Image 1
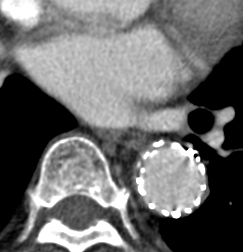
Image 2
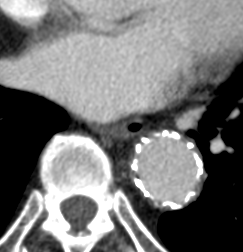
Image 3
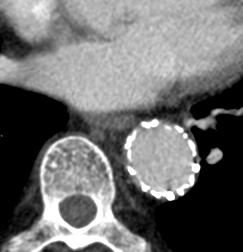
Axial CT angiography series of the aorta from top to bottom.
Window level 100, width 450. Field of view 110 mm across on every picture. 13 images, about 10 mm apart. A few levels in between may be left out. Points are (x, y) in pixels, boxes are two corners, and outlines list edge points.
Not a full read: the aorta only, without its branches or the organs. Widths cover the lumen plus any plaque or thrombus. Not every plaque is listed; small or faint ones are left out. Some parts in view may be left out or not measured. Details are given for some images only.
Image 3. Descending thoracic aorta (131, 124)-(191, 188): no aneurysm, dissection or stenosis, about 29 mm across. Bright stent struts ring the lumen.
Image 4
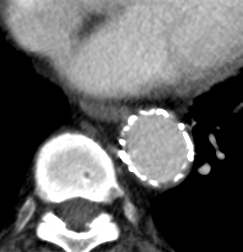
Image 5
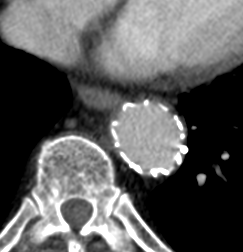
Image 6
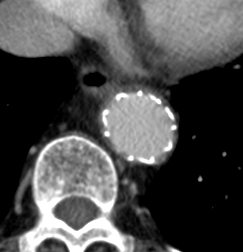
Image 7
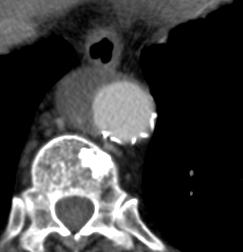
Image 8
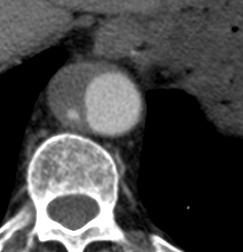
Image 8. Aorta (52, 64)-(139, 133): dissection, with two lumens, measuring 41 by 30 mm. True lumen: (112, 104), on the left side. False lumen: (72, 113), on the right posterior side, near 160 HU. Non-calcified plaque or thrombus: (69, 89), on the right side.
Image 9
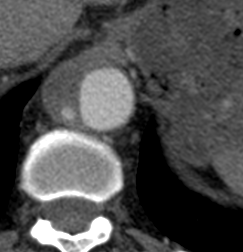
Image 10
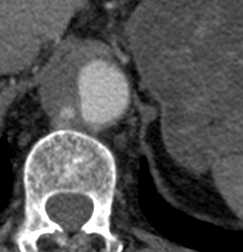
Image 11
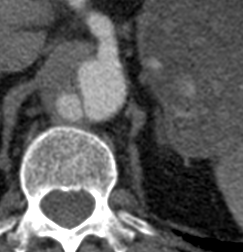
Image 11. Aorta (45, 57)-(124, 123): dissection, with two lumens, 38 x 27 mm. True lumen: (102, 86), on the left side. False lumen: (70, 107), on the right posterior side, near 160 HU. Non-calcified plaque or thrombus: (64, 82), on the right side.
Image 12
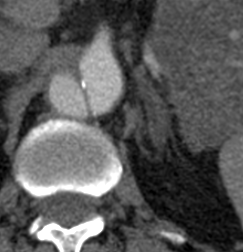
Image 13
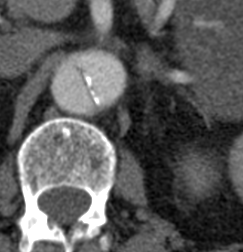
Image 13. Aorta (52, 51)-(124, 112): dissection, measuring 34 by 27 mm. True lumen: (107, 76), on the left anterior side. False lumen: (69, 90), on the right posterior side, near 170 HU. Wall calcification: (88, 79).
IMPRESSION
Dissection of the aorta, seen from images 7 to 13, widest on image 8 (short axis about 30 mm). Calcified plaque.